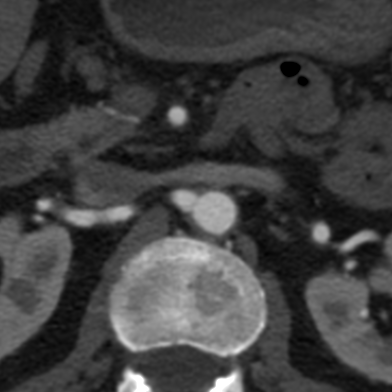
CT angiography of the abdomen, axial slice.
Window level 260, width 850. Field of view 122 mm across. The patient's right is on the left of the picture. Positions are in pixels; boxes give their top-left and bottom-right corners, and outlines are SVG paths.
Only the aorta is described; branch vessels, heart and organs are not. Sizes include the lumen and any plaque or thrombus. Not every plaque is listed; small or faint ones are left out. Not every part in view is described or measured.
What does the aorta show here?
Abdominal aorta x1=186 y1=190 x2=237 y2=234: not aneurysmal, dissected or narrowed, about 13 mm wide, cut at a slant.